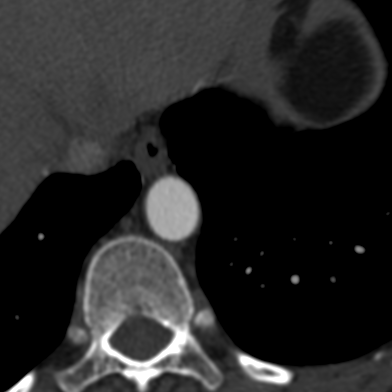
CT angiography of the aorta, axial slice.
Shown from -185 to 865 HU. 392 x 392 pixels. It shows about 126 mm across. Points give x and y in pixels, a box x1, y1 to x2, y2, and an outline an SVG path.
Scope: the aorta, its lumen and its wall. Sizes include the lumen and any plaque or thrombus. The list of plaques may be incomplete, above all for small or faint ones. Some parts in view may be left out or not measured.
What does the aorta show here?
Aorta x1=146 y1=178 x2=199 y2=239: normal, measuring 21 by 17 mm. Lumen: near 510 HU.